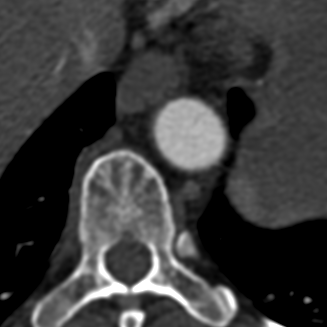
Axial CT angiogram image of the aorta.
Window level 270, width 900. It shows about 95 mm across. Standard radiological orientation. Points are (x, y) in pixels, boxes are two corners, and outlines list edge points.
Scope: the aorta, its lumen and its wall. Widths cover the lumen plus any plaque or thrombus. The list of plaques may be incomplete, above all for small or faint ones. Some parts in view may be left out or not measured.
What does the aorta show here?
[{"segment": "aorta", "location": "(155, 99)-(223, 169)", "finding": "unremarkable", "size": "about 19 mm wide, cut at a slant"}]